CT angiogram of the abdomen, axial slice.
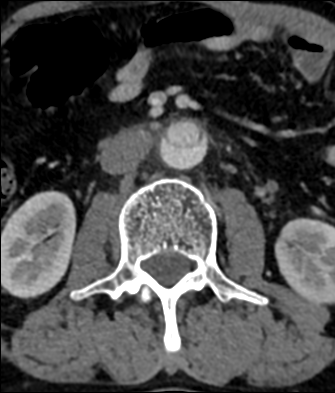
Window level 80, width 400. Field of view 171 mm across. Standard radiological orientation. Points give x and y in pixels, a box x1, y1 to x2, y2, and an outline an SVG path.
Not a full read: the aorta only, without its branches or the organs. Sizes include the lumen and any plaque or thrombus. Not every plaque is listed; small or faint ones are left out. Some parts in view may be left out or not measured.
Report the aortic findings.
[{"segment": "abdominal aorta", "location": "x1=161 y1=123 x2=206 y2=168", "finding": "dissected, with a true and a false lumen", "size": "measuring 24 by 23 mm", "true lumen": "(x=183, y=134), on the anterior side", "false lumen": "outline M203 137L206 138L205 153L200 161L190 167H173L162 158V142L170 148H184L187 145L192 148L193 144L199 143Z, along the posterior wall, about 160 HU"}]